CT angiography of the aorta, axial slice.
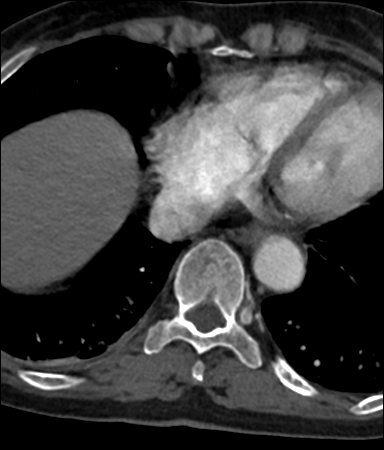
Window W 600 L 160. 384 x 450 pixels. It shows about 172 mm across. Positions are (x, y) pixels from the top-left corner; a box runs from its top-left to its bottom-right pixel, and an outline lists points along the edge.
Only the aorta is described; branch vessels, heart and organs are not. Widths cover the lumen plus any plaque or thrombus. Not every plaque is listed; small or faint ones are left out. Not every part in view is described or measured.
FINDINGS
Aorta outline (270, 236) (290, 240) (300, 253) (302, 276) (292, 288) (274, 288) (262, 282) (255, 272) (258, 252): no aneurysm, dissection or stenosis, 24 x 21 mm. Lumen: about 260 HU.
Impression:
No aneurysm, dissection or stenosis here.